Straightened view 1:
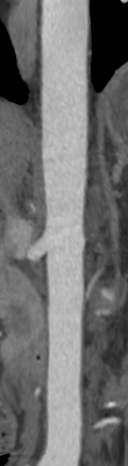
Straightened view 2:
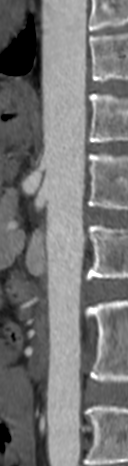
Straightened (curved planar) CT angiography reformats of the aorta in two planes at right angles.
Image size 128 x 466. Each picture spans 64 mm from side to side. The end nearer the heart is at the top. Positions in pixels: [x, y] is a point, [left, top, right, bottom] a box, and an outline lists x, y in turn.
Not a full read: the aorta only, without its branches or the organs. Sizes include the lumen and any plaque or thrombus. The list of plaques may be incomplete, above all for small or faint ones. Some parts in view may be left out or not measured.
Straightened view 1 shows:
Aorta from the descending thoracic part to the abdominal part outline [43, 0, 86, 0, 87, 6, 87, 117, 81, 220, 83, 294, 78, 380, 81, 424, 77, 465, 38, 465, 48, 443, 50, 337, 48, 254, 41, 251, 39, 245, 47, 220, 42, 157]: unremarkable, greatest width here about 22 mm.
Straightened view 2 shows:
Aorta from the descending thoracic part to the abdominal part outline [43, 0, 86, 0, 84, 188, 81, 198, 84, 240, 78, 307, 80, 365, 77, 465, 51, 465, 48, 448, 47, 393, 51, 344, 46, 247, 47, 206, 39, 195, 44, 179, 44, 173, 39, 168, 45, 150, 42, 84]: unremarkable, up to about 22 mm wide on this picture.
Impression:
Normal aorta here.